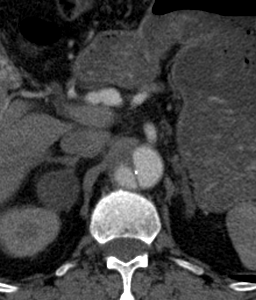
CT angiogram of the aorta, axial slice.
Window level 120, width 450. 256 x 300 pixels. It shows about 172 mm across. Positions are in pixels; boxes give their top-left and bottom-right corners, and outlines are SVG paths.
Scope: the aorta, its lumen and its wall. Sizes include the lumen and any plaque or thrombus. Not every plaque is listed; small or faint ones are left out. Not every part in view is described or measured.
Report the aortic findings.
[{"segment": "aorta", "location": "x1=110 y1=147 x2=162 y2=190", "finding": "dissection", "size": "36 x 27 mm", "true lumen": "(x=148, y=166), along the left wall, about 180 HU", "false lumen": "outline M121 165L130 169L135 178V188H128L125 185L122 186L115 179V173Z, on the right posterior side, near 160 HU", "non-calcified wall material": "(x=126, y=160), along the right wall", "wall calcification": "(x=136, y=172)"}]